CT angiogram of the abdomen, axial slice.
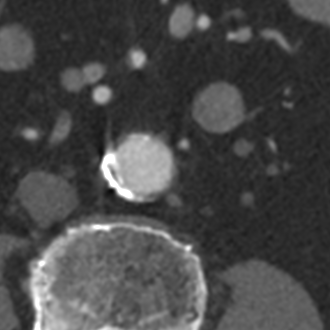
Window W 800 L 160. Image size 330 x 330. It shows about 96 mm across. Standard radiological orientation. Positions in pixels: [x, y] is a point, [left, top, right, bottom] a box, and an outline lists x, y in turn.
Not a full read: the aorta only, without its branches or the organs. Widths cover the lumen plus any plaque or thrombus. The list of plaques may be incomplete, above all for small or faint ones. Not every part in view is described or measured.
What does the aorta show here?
Abdominal aorta outline [130, 135, 149, 135, 170, 152, 168, 184, 142, 201, 126, 199, 102, 177, 104, 152, 109, 147, 119, 147]: no aneurysm, dissection or stenosis, 21 x 19 mm. Lumen: outline [130, 135, 149, 135, 170, 152, 170, 180, 163, 189, 144, 196, 135, 194, 116, 173, 115, 151]. Wall calcification: [107, 174], on the right posterior side.